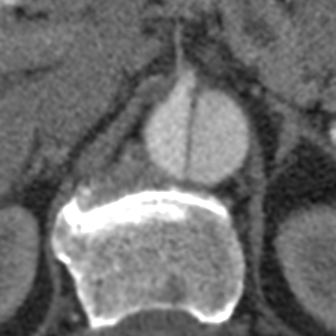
CT angiography of the aorta, axial slice.
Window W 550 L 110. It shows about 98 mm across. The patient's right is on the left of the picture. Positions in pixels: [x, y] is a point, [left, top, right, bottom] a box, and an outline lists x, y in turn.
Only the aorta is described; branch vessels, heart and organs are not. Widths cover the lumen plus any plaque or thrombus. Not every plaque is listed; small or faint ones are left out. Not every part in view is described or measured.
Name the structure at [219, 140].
False lumen of the aorta.
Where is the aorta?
[149, 92, 247, 181].
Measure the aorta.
29 x 26 mm.
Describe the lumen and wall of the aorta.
True lumen: outline [177, 92, 184, 92, 188, 100, 182, 125, 182, 167, 178, 174, 172, 174, 153, 157, 149, 129, 156, 113], along the right wall. False lumen: outline [204, 97, 213, 101, 226, 97, 237, 106, 247, 136, 244, 157, 225, 176, 213, 181, 195, 181, 190, 176, 195, 141, 192, 134, 199, 102], on the left side, near 200 HU.
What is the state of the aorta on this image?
Dissected, with a true and a false lumen.